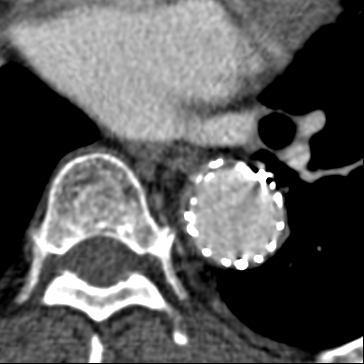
Axial CT angiography image of the chest.
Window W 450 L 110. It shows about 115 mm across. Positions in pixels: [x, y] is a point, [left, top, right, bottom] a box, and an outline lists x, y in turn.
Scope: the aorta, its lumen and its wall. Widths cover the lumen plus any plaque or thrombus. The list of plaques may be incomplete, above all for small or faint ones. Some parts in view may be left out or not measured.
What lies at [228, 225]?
Lumen of the descending thoracic aorta.
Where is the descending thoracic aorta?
Outline [203, 169, 227, 169, 239, 181, 254, 181, 259, 186, 259, 199, 278, 209, 272, 235, 252, 257, 218, 255, 201, 242, 192, 197, 196, 193, 196, 176].
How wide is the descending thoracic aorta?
About 24 mm wide, cut at a slant.
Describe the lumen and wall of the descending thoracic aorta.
Lumen: about 180 HU. Bright stent struts ring the lumen.
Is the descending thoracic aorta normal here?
Not aneurysmal, dissected or narrowed.